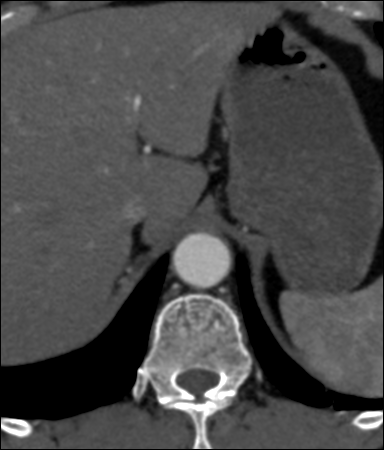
CT angiography of the aorta, axial slice.
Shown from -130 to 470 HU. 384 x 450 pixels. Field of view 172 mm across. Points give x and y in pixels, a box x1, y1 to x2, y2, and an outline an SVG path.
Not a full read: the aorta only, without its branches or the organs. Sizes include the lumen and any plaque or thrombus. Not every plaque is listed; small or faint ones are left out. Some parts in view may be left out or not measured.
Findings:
Aorta outline M194 234H206L217 239L227 251V269L213 284L198 285L184 279L174 263V255L179 244Z: not aneurysmal, dissected or narrowed, measuring 24 by 23 mm. Patent lumen: about 270 HU.
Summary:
No aneurysm, dissection or stenosis here.